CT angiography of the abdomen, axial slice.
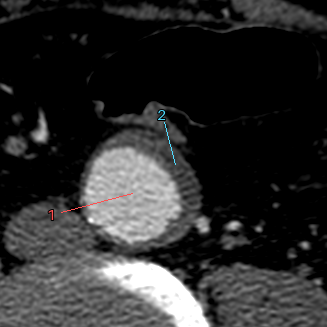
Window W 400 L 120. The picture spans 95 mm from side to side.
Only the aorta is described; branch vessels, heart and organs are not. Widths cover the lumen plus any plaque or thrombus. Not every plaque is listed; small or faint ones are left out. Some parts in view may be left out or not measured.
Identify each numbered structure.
1. Patent lumen of the abdominal aorta.
2. Non-calcified plaque or thrombus in the abdominal aorta.
Aneurysm of the abdominal aorta. Calcified plaque and non-calcified plaque or thrombus.